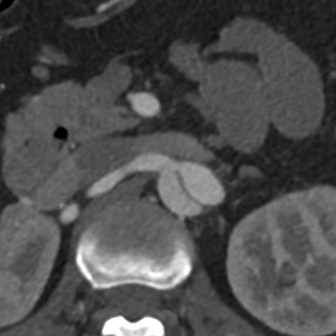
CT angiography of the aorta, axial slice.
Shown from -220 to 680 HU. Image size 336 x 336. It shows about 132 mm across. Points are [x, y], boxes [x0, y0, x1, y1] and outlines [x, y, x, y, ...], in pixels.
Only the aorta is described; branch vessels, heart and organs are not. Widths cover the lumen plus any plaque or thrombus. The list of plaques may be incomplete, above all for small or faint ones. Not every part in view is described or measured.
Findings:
Aorta [159, 162, 219, 215]: dissection, 24 x 21 mm. True lumen: outline [173, 162, 190, 162, 206, 167, 219, 182, 218, 198, 212, 204, 201, 204, 195, 200, 186, 191, 179, 172, 174, 171], on the left anterior side. False lumen: outline [170, 165, 182, 191, 201, 207, 195, 214, 179, 215, 161, 197, 159, 179], on the right posterior side, near 280 HU.
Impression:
Dissection of the aorta.